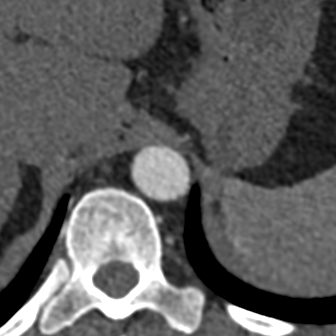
Axial CT angiography image of the aorta.
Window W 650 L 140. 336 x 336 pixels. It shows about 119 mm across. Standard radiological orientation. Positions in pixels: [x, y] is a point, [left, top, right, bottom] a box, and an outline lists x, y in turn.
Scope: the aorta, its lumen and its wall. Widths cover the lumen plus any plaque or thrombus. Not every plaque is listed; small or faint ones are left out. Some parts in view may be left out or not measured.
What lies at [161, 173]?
Lumen of the aorta.
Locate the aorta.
[134, 148, 187, 198].
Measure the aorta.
20 x 18 mm.
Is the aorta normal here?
Normal.
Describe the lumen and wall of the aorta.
Lumen: near 280 HU.